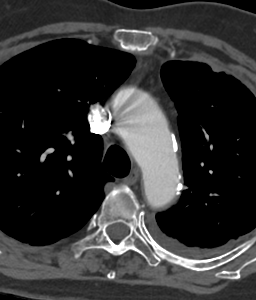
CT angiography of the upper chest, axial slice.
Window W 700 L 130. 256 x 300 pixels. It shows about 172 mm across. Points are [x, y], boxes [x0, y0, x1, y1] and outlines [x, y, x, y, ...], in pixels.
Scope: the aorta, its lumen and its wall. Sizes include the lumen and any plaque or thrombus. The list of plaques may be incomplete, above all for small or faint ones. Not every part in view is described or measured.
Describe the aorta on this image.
Aortic arch outline [128, 87, 135, 87, 147, 93, 156, 102, 167, 122, 168, 129, 174, 135, 177, 146, 176, 158, 180, 174, 181, 190, 171, 206, 153, 209, 147, 205, 142, 171, 129, 153, 122, 138, 116, 132, 116, 119, 113, 115, 112, 100, 121, 89]: no aneurysm, dissection or stenosis, seen along its length, about 32 mm in width. Lumen: about 280 HU. Calcified plaque: [175, 148]; [179, 187].